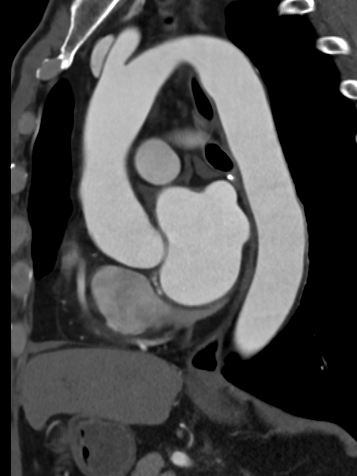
Oblique sagittal (candy-cane) CT angiography reformat of the thoracic aorta.
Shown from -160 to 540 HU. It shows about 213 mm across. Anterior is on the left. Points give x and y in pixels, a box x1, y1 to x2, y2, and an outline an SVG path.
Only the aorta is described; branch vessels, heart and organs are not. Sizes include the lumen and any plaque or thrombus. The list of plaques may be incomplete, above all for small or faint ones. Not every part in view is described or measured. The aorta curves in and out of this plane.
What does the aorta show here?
[{"segment": "aorta from the ascending part to the descending thoracic part", "location": "outline M193 36L227 42L248 62L263 91L303 220L302 268L293 300L270 338L247 355L236 341V330L255 278L259 227L216 102L191 62L180 60L166 76L125 151V179L135 198H83L81 193L88 110L103 73L160 45Z", "finding": "no dissection or stenosis seen; the true width is hard to judge on this cut", "size": "up to about 34 mm wide on this picture"}]